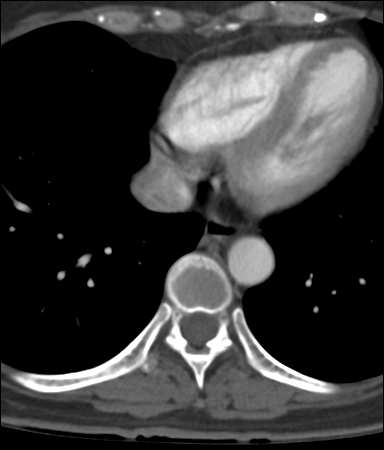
Axial CT angiography image of the chest.
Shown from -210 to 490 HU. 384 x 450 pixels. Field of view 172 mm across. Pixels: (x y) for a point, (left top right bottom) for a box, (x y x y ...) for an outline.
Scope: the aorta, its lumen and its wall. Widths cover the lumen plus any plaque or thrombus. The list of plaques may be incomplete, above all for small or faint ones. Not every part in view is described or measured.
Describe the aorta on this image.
Descending aorta: (230 239 272 282)
- finding: unremarkable
- size: 20 x 19 mm